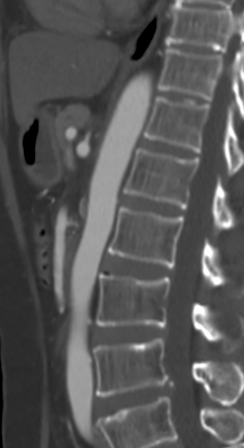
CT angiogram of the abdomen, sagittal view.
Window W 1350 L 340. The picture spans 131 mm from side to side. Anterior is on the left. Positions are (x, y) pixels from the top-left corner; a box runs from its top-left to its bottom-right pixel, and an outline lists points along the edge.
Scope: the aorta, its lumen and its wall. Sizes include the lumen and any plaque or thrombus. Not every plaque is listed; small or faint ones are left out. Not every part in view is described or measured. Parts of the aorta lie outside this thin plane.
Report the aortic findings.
Aorta from the diaphragm to the abdominal part outline (138, 75) (150, 78) (150, 102) (117, 190) (114, 218) (87, 304) (89, 320) (85, 340) (91, 359) (91, 407) (89, 410) (73, 410) (67, 388) (67, 350) (73, 319) (72, 267) (85, 229) (90, 184) (103, 139) (123, 90): unremarkable, greatest width here about 17 mm.